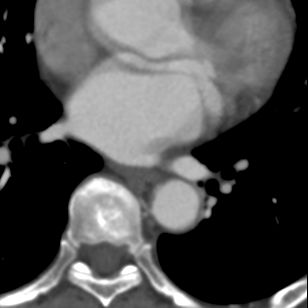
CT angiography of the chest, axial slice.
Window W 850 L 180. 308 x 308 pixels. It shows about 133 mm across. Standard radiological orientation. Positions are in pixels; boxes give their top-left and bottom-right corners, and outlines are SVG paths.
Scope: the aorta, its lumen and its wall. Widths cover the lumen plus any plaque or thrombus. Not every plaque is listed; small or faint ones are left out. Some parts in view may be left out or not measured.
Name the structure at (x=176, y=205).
Patent lumen of the descending thoracic aorta.
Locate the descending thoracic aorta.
x1=153 y1=181 x2=198 y2=227.
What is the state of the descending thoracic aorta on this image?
Not aneurysmal, dissected or narrowed.
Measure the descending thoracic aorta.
About 20 mm across.
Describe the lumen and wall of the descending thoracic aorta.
Patent lumen: near 350 HU.